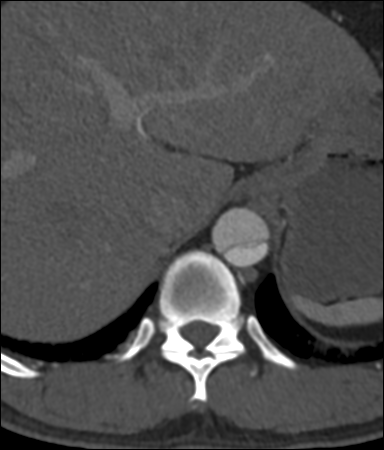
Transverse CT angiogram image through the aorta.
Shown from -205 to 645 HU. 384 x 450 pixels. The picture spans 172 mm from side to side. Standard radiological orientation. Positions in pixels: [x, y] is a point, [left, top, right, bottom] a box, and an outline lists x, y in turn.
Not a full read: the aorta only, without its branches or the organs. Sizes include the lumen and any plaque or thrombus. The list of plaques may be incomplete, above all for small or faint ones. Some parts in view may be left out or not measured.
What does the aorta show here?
Aorta [213, 210, 266, 266]: dissected, with a true and a false lumen, about 25 mm across. True lumen: [245, 255], along the posterior wall, near 320 HU. False lumen: outline [231, 210, 254, 213, 263, 222, 266, 237, 232, 243, 219, 251, 213, 240, 215, 226, 219, 219], along the anterior wall, about 250 HU.